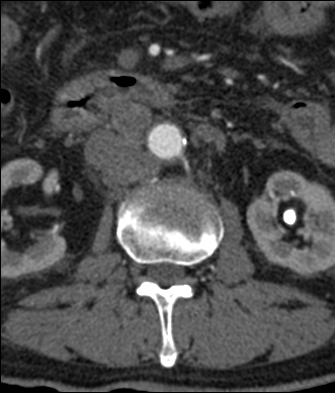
Axial CT angiography image of the abdomen.
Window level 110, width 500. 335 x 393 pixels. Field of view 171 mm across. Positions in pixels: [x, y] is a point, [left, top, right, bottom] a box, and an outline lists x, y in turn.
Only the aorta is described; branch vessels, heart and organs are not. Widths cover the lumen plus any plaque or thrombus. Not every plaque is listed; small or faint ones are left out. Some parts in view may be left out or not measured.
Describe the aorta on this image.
Abdominal aorta: [147, 123, 185, 159]
- finding: single lumen, without aneurysm or stenosis
- size: about 19 mm across
- wall calcification: [184, 141], along the left wall